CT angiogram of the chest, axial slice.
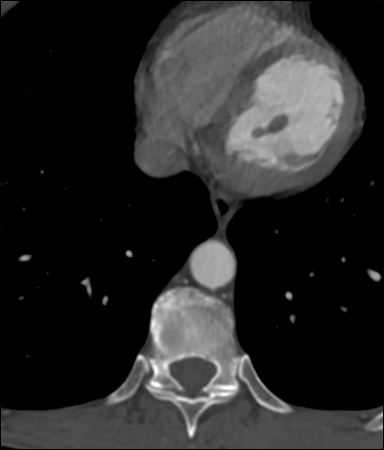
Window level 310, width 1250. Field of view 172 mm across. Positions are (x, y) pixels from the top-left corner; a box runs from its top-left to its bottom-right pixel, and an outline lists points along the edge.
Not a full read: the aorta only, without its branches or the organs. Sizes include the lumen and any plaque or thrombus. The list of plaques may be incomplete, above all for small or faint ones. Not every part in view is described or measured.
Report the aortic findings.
Descending aorta (191, 242)-(234, 287): not aneurysmal, dissected or narrowed, diameter about 20 mm.